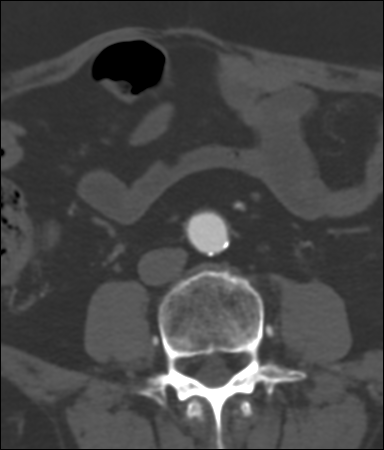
Transverse CT angiography image through the abdomen.
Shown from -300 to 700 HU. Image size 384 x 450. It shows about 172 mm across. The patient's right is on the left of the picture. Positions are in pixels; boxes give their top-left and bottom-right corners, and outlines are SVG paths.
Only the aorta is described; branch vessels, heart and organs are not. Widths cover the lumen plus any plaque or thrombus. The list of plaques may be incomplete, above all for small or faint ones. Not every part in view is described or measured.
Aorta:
Abdominal aorta x1=188 y1=213 x2=228 y2=255: single lumen, without aneurysm or stenosis, measuring 20 by 17 mm. Contrast-filled lumen: about 410 HU. Calcified plaque: (x=210, y=253), along the posterior wall; (x=225, y=245), on the left posterior side.
Conclusion:
No aneurysm, dissection or stenosis here. Atherosclerosis, with aortic wall calcification.